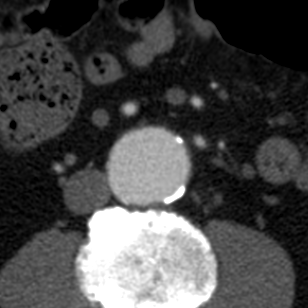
Axial CT angiography image of the abdomen.
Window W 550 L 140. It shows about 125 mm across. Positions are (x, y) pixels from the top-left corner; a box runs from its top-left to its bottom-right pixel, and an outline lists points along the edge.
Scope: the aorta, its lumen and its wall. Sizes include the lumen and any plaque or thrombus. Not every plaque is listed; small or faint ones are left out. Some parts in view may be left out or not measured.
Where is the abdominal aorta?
Outline (145, 127) (164, 129) (185, 140) (185, 154) (188, 158) (185, 192) (173, 202) (150, 202) (147, 205) (123, 203) (110, 188) (110, 152) (125, 134).
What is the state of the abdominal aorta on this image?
Aneurysmal dilatation.
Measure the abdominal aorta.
About 33 mm across.
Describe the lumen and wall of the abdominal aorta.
Lumen: near 230 HU. Calcified plaque: (179, 140), on the left anterior side; (180, 192), along the left posterior wall.